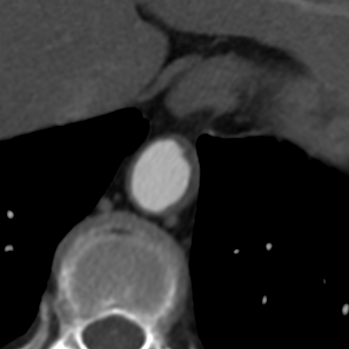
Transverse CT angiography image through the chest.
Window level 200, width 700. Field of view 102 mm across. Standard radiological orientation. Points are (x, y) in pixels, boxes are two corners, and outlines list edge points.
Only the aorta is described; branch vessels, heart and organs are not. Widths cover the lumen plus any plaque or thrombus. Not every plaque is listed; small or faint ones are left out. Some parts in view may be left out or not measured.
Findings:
Descending thoracic aorta outline (154, 137) (179, 139) (198, 160) (198, 189) (194, 198) (175, 212) (145, 210) (126, 186) (126, 167): no aneurysm, dissection or stenosis, measuring 23 by 21 mm. Patent lumen: outline (159, 139) (172, 139) (182, 149) (189, 165) (189, 180) (175, 203) (161, 212) (149, 212) (130, 193) (130, 177) (142, 151). Non-calcified plaque or thrombus: outline (185, 145) (198, 160) (198, 189) (185, 207) (167, 212) (166, 208) (183, 196) (190, 180) (190, 165) (183, 156), on the left side.
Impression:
No aneurysm, dissection or stenosis here. Atherosclerosis, with non-calcified plaque or thrombus.